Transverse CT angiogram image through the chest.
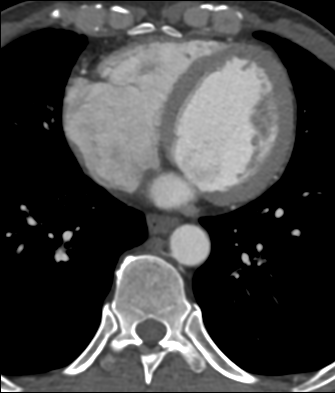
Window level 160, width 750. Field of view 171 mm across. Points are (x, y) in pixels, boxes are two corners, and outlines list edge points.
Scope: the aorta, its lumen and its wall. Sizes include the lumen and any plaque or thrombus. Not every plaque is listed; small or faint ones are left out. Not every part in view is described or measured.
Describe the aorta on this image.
Descending thoracic aorta outline (182, 225) (197, 227) (205, 234) (209, 243) (206, 256) (195, 264) (184, 264) (172, 255) (170, 237): unremarkable, measuring 21 by 20 mm. Patent lumen: about 320 HU.